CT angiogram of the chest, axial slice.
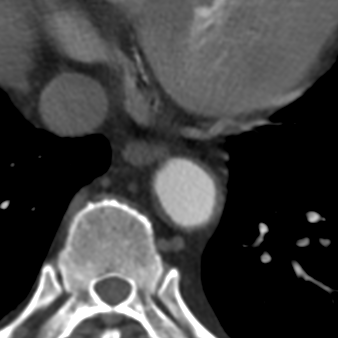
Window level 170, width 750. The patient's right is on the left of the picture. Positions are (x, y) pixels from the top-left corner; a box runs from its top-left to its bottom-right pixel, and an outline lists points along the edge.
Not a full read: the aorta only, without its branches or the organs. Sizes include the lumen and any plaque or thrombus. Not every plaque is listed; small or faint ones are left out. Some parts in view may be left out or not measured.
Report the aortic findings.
Descending aorta (158, 161)-(219, 229): single lumen, without aneurysm or stenosis. Patent lumen: about 330 HU. Non-calcified wall material: (216, 207), on the left side, about 80 HU.